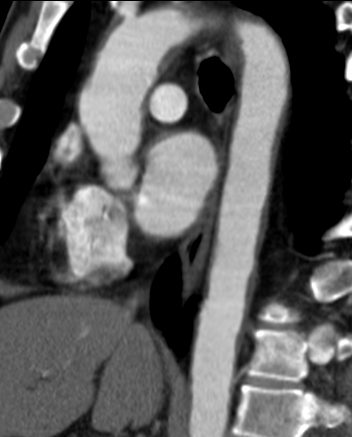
CT angiography, oblique sagittal view along the aortic arch.
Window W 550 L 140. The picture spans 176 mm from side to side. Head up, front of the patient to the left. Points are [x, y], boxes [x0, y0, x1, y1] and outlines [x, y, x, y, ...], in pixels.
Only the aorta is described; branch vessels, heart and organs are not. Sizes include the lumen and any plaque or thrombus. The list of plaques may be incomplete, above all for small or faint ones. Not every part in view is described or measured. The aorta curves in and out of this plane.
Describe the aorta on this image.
Aorta from the ascending part to the arch: outline [171, 9, 194, 26, 184, 38, 171, 44, 156, 63, 151, 83, 138, 105, 137, 141, 124, 158, 124, 166, 133, 171, 107, 171, 106, 158, 92, 144, 80, 114, 81, 95, 89, 87, 100, 54, 110, 39, 103, 36, 103, 30, 113, 18, 141, 18]
- finding: single lumen, without aneurysm or stenosis
- size: up to about 29 mm wide on this picture
- non-calcified wall material: outline [113, 18, 122, 18, 123, 21, 112, 34, 105, 36, 104, 31]
Descending aorta: [188, 23, 287, 436]
- finding: single lumen, without aneurysm or stenosis
- size: up to about 24 mm wide on this picture
- non-calcified wall material: outline [215, 234, 218, 237, 219, 247, 214, 264, 210, 268, 209, 262, 214, 248, 211, 241]; outline [264, 200, 267, 201, 265, 231, 257, 241, 259, 214]; outline [276, 128, 279, 129, 275, 145, 276, 156, 273, 159, 272, 169, 269, 171, 269, 150]